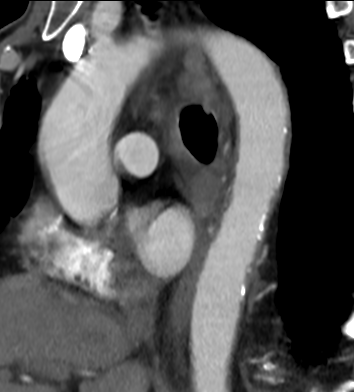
CT angiography, oblique sagittal view along the aortic arch.
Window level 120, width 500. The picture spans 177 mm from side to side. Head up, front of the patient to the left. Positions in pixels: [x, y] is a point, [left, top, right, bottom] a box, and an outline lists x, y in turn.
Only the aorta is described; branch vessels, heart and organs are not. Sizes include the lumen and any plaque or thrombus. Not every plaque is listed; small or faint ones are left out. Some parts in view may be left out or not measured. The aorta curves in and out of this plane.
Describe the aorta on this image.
Aorta from the ascending part to the arch outline [102, 32, 115, 45, 149, 38, 156, 46, 110, 123, 107, 171, 115, 182, 107, 193, 113, 200, 104, 213, 111, 215, 107, 221, 103, 214, 67, 214, 76, 210, 49, 194, 39, 144, 47, 110, 75, 61, 87, 57, 83, 50, 96, 42, 94, 34]: no aneurysm, dissection or stenosis, up to about 33 mm wide on this picture.
Aorta from the descending thoracic part to the diaphragm outline [218, 33, 255, 48, 277, 70, 284, 118, 290, 120, 290, 157, 253, 263, 236, 363, 226, 365, 226, 391, 196, 391, 186, 342, 194, 274, 225, 211, 240, 118, 202, 43]: single lumen, without aneurysm or stenosis, greatest width here about 28 mm. Non-calcified wall material: [189, 342]; [233, 356]; [287, 148]. Calcified plaque: [243, 291]; [261, 227].